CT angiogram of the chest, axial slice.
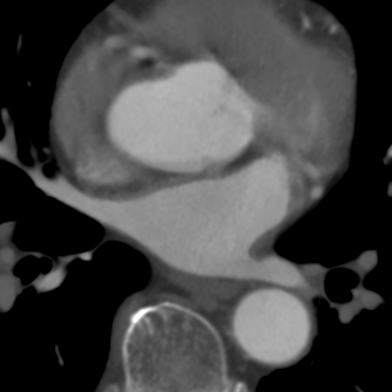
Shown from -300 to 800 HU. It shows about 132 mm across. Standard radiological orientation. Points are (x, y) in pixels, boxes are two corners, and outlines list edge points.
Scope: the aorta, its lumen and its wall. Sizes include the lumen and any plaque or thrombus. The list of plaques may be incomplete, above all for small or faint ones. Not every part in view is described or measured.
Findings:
Proximal ascending aorta (108, 66)-(264, 170): single lumen, without aneurysm or stenosis, about 34 mm wide, cut at a slant. Lumen: near 430 HU.
Descending thoracic aorta (233, 290)-(308, 363): unremarkable, measuring 26 by 25 mm.
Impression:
No aneurysm, dissection or stenosis here.